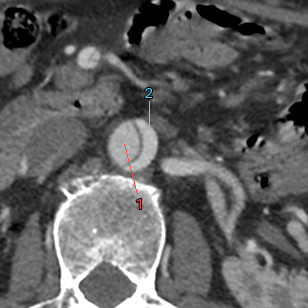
CT angiography of the aorta, axial slice.
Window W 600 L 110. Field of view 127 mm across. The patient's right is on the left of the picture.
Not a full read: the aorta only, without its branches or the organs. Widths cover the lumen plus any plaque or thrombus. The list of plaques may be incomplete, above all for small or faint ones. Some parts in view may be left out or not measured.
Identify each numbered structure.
1. True lumen of the aorta.
2. False lumen of the aorta.
Dissection of the aorta.